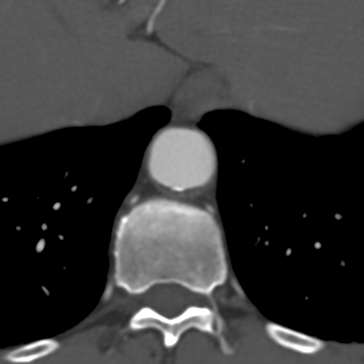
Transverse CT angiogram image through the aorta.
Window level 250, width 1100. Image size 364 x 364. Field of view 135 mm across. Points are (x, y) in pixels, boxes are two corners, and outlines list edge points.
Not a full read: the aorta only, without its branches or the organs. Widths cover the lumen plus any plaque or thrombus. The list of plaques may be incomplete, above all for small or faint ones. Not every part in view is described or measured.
Findings:
Aorta (146, 127)-(213, 195): single lumen, without aneurysm or stenosis, 26 x 25 mm. Patent lumen: near 470 HU.
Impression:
No aneurysm, dissection or stenosis here.